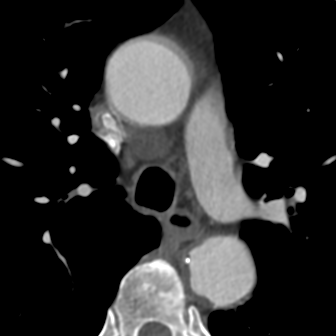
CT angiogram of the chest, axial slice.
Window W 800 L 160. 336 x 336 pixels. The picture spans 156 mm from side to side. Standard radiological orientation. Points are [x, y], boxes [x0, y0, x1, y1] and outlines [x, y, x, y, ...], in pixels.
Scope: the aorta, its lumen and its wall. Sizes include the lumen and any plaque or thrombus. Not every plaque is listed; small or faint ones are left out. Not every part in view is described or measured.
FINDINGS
Ascending aorta outline [137, 39, 148, 39, 163, 44, 173, 51, 186, 67, 190, 78, 186, 103, 168, 122, 136, 122, 118, 112, 110, 101, 107, 91, 107, 66, 110, 58, 121, 46]: borderline calibre; not dissected or narrowed, about 39 mm across.
Descending aorta outline [213, 237, 232, 237, 241, 243, 252, 267, 252, 284, 248, 291, 242, 297, 225, 305, 216, 305, 208, 297, 193, 290, 191, 270, 185, 264, 185, 258, 196, 247]: wider than usual, about 31 mm across. Contrast-filled lumen: near 320 HU. Calcified plaque: [187, 260], on the right side.
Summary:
Borderline calibre of the ascending aorta. Mild dilatation of the descending aorta. Aortic wall calcification.